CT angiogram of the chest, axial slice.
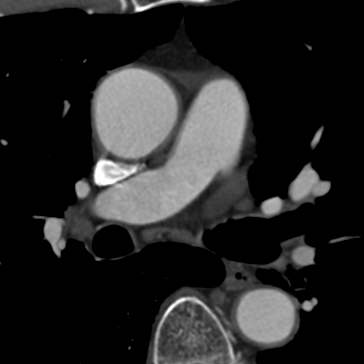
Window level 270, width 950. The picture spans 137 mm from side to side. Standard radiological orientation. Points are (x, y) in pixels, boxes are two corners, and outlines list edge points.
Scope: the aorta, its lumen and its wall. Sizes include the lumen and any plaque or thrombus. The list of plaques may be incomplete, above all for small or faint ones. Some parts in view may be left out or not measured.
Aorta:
Proximal ascending aorta outline (124, 68) (140, 68) (158, 75) (176, 98) (173, 127) (157, 147) (138, 158) (126, 158) (110, 152) (101, 142) (95, 127) (95, 92) (112, 73): no aneurysm, dissection or stenosis, 34 x 31 mm.
Descending aorta outline (256, 285) (279, 287) (294, 302) (294, 329) (284, 341) (274, 346) (250, 344) (239, 335) (234, 324) (236, 301) (245, 290): no aneurysm, dissection or stenosis, 24 x 23 mm.
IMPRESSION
No aneurysm, dissection or stenosis here.